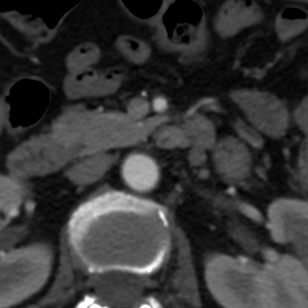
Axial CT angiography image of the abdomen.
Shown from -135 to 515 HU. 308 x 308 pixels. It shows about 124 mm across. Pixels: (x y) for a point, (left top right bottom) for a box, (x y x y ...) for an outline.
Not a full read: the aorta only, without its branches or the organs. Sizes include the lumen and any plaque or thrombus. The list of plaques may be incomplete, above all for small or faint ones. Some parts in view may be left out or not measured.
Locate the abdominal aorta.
Outline (131 155 144 155 156 165 156 181 153 186 134 189 126 181 124 164).
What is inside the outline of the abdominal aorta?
Contrast-filled lumen: near 300 HU.
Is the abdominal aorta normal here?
Unremarkable.
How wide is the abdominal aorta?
Measuring 15 by 13 mm.